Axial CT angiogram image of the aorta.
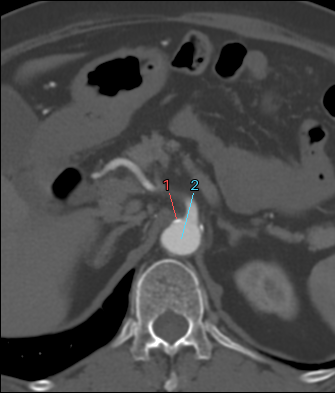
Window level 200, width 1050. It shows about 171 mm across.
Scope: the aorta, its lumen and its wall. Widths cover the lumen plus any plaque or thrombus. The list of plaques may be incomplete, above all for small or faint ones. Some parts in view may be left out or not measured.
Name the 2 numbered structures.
1. Wall calcification in the aorta.
2. Lumen of the aorta.
No aneurysm, dissection or stenosis here. Atherosclerosis, with calcified plaque.